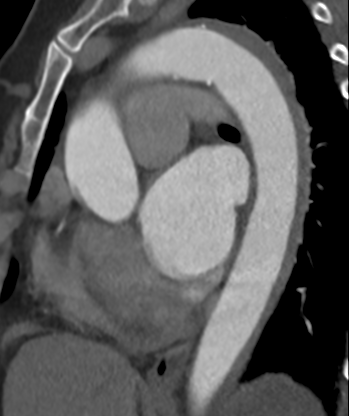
CT angiogram, oblique sagittal view along the aortic arch.
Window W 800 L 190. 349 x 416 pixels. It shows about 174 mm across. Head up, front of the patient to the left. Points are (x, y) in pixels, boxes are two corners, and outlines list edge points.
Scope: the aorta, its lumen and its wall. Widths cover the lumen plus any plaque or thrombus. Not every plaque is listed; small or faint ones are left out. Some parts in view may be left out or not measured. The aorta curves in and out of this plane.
FINDINGS
Ascending aorta outline (94, 99) (110, 103) (118, 117) (124, 142) (135, 170) (137, 198) (85, 200) (72, 192) (65, 170) (65, 142) (68, 129) (74, 117): no dissection or stenosis seen; the true width is hard to judge on this cut, greatest width here about 33 mm.
Aorta from the arch to the descending thoracic part (105, 17)-(310, 415): wider than usual in the descending part, up to about 34 mm wide on this picture. Lumen: (233, 71), about 340 HU. Non-calcified wall material: (210, 406); (247, 40); (255, 184).
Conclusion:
Mild dilatation of the descending thoracic aorta. Atherosclerosis, with non-calcified plaque or thrombus.